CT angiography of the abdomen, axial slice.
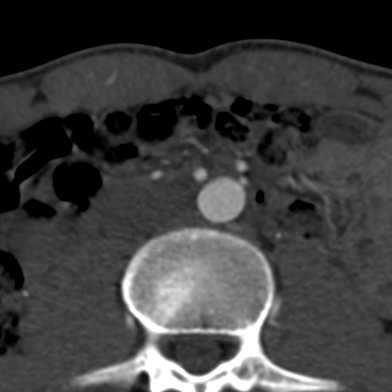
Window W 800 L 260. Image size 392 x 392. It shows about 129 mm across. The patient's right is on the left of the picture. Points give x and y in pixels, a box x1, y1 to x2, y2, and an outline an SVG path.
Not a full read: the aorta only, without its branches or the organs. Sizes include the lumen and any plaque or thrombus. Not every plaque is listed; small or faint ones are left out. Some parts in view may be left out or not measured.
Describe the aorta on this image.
Abdominal aorta: outline M216 180H233L244 191L242 209L233 218L220 222H213L200 209V192Z
- finding: normal
- size: measuring 15 by 14 mm